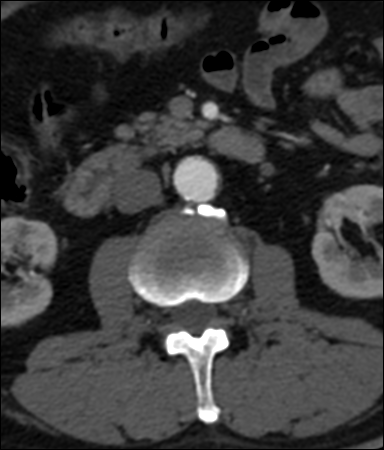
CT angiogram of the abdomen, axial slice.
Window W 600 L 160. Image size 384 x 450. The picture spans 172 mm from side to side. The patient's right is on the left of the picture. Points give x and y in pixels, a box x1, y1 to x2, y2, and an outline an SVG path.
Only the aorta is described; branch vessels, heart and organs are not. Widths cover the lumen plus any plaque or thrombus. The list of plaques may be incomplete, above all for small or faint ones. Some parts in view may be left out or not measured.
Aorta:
Abdominal aorta x1=174 y1=158 x2=215 y2=201: no aneurysm, dissection or stenosis, about 19 mm across.
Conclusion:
No aneurysm, dissection or stenosis here.